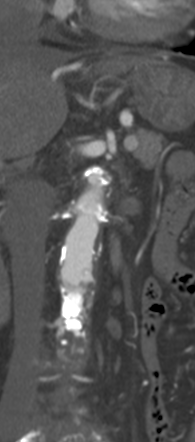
Coronal CT angiogram reformat of the abdominal aorta.
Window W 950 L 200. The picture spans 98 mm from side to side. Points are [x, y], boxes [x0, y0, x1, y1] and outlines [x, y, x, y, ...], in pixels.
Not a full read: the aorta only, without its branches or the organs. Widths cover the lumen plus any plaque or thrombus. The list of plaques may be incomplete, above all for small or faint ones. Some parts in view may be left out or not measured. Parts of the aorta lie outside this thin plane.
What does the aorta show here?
Abdominal aorta outline [92, 167, 111, 177, 101, 196, 109, 216, 98, 224, 103, 245, 96, 260, 103, 262, 96, 268, 96, 298, 85, 312, 89, 354, 76, 360, 86, 371, 67, 377, 56, 352, 63, 298, 52, 278, 60, 273, 62, 242, 77, 216, 56, 214, 68, 212, 77, 190, 90, 188, 77, 182]: wall thickening from plaque or thrombus, without a tight stenosis, cut off-center by this plane. Lumen: outline [89, 176, 96, 176, 95, 186, 102, 187, 101, 202, 94, 212, 99, 222, 95, 247, 91, 249, 94, 280, 85, 286, 79, 302, 74, 302, 62, 285, 60, 270, 67, 254, 64, 241, 78, 212, 72, 213, 70, 209, 90, 188], near 400 HU. Non-calcified plaque or thrombus: outline [66, 332, 71, 333, 75, 338, 82, 338, 86, 348, 85, 352, 88, 354, 86, 359, 76, 360, 86, 365, 86, 370, 81, 371, 80, 376, 63, 375, 64, 363, 73, 364, 75, 362, 64, 354, 63, 347, 68, 345, 67, 340, 63, 338]; [83, 183]; [89, 287]. Wall calcification: [63, 251]; [64, 342]; [66, 215]; [66, 313]; [87, 173]; [102, 218].